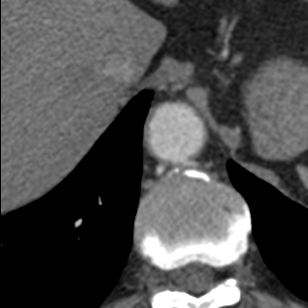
Axial CT angiography image of the chest.
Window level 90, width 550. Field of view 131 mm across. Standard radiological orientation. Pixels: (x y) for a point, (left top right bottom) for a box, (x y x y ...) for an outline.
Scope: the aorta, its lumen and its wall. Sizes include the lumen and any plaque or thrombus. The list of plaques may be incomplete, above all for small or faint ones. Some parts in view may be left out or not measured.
Aorta:
Descending aorta (150 104 203 162): single lumen, without aneurysm or stenosis, measuring 25 by 23 mm.
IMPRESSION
No aneurysm, dissection or stenosis here.